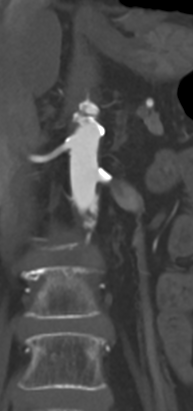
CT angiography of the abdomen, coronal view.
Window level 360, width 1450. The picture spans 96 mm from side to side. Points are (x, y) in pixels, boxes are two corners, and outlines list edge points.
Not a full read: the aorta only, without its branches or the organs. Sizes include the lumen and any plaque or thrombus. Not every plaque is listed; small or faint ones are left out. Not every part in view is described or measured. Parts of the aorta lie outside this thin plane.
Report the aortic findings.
[{"segment": "abdominal aorta", "location": "outline (84, 97) (90, 97) (98, 104) (96, 120) (101, 125) (101, 136) (97, 163) (107, 173) (107, 180) (95, 185) (99, 198) (91, 227) (83, 227) (85, 221) (79, 219) (73, 209) (69, 152) (64, 146) (70, 131) (69, 123) (78, 109) (76, 103)", "finding": "not aneurysmal, dissected or narrowed", "size": "up to about 16 mm wide on this picture", "lumen": "(83, 162), about 710 HU", "non-calcified plaque or thrombus": "(73, 126), about 60 HU", "calcified plaque": "(68, 140); (101, 130); (101, 171)"}]